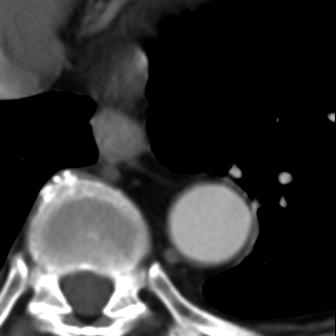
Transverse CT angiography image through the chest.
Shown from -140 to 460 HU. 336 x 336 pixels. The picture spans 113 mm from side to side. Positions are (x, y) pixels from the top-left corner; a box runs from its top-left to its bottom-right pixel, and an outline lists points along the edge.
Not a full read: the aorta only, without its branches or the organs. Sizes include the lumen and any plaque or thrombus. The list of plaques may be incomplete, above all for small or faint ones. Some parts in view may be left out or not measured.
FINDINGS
Descending aorta (170, 186)-(253, 263): single lumen, without aneurysm or stenosis, about 27 mm across. Patent lumen: about 260 HU.
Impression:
No aneurysm, dissection or stenosis here.